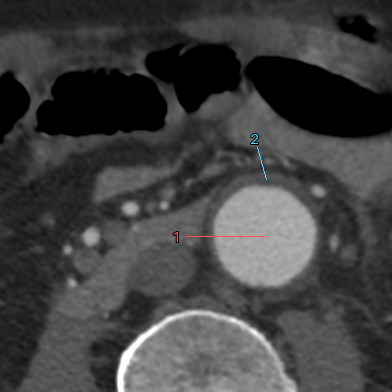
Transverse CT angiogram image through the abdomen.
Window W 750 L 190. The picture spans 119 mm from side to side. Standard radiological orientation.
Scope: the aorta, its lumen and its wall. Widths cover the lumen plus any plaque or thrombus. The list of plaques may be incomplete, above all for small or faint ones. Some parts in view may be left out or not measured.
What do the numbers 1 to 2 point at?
1. Patent lumen of the abdominal aorta.
2. Non-calcified wall material in the abdominal aorta.
Aneurysm of the abdominal aorta. Non-calcified plaque or thrombus.